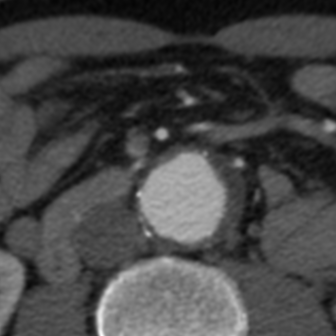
Transverse CT angiogram image through the abdomen.
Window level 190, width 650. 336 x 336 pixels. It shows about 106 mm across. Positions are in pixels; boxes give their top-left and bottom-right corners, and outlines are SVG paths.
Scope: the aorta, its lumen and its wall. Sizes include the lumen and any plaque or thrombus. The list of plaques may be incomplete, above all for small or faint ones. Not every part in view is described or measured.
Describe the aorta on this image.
Abdominal aorta x1=139 y1=150 x2=242 y2=242: aneurysm, measuring 34 by 29 mm. Contrast-filled lumen: outline M181 152H194L204 158L225 187L224 210L216 229L195 242L160 236L141 210L145 180L156 167Z, near 290 HU. Non-calcified wall material: outline M211 154L224 158L242 183V209L235 223L220 236H215L214 231L226 210V187L206 161Z, along the left wall, about 30 HU.